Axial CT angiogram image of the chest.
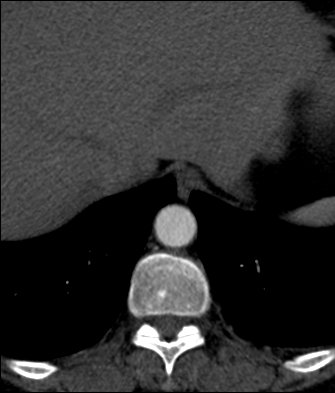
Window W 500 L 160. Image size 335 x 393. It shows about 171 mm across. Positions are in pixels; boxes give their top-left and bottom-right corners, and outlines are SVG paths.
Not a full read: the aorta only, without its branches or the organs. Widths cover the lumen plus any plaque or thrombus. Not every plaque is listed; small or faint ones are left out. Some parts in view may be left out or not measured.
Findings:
Descending aorta x1=156 y1=207 x2=194 y2=245: unremarkable, measuring 21 by 20 mm. Lumen: about 240 HU.
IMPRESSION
Normal aorta here.